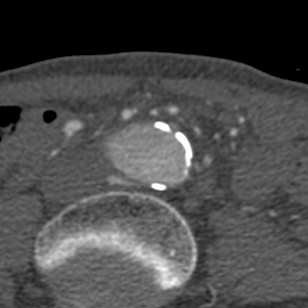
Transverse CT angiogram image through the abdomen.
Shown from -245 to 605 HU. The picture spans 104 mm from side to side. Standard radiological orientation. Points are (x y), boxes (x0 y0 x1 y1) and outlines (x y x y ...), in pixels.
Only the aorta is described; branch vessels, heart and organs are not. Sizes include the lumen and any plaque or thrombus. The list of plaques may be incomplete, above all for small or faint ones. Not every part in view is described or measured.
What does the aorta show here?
Abdominal aorta outline (134 122 172 124 188 140 190 167 188 177 182 183 166 189 152 189 126 177 112 165 104 153 106 138): single lumen, without aneurysm or stenosis, about 22 mm wide, cut at a slant. Lumen: about 220 HU. Calcified plaque: (157 186), along the posterior wall; (180 136), along the left anterior wall.